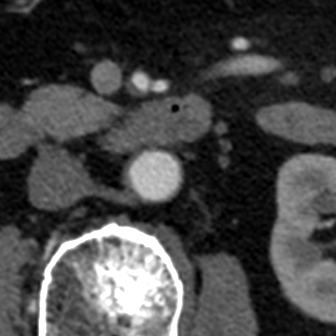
Transverse CT angiogram image through the abdomen.
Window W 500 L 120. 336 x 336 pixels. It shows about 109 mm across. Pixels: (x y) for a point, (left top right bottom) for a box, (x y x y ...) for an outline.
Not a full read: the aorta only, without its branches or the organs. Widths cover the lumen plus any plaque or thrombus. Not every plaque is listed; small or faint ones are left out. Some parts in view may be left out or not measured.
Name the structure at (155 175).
Patent lumen of the abdominal aorta.
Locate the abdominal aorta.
(130 152 179 199).
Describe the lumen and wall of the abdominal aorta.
Patent lumen: about 230 HU.
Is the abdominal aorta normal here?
Not aneurysmal, dissected or narrowed.
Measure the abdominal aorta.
Diameter about 16 mm.